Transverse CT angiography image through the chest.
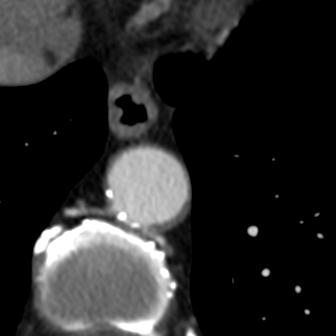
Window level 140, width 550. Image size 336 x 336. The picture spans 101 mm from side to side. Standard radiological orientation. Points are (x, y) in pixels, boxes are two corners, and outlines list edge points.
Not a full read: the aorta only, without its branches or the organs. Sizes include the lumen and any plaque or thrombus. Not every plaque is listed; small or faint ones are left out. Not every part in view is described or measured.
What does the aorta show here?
Descending thoracic aorta: outline (138, 149) (153, 149) (171, 158) (185, 181) (181, 206) (167, 220) (145, 226) (122, 222) (108, 199) (113, 167)
- finding: single lumen, without aneurysm or stenosis
- size: about 23 mm across
- wall calcification: (109, 193), along the right wall; (122, 216), on the right posterior side; (135, 224), along the posterior wall